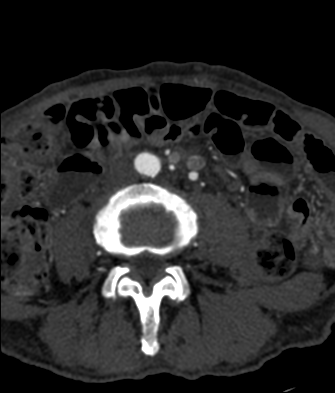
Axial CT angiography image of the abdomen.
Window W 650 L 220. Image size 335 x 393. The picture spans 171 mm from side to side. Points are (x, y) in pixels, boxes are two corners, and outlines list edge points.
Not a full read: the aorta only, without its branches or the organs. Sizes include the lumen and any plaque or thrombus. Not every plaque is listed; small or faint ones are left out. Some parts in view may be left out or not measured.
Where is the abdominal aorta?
(135, 153)-(159, 177).
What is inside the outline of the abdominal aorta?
Lumen: about 420 HU.
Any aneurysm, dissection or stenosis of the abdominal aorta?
Single lumen, without aneurysm or stenosis.
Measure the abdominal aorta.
14 x 12 mm.